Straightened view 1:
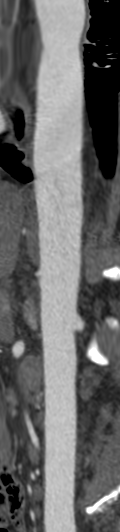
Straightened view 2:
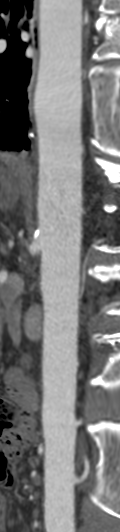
CT angiography: the aorta straightened along its center line, two perpendicular views.
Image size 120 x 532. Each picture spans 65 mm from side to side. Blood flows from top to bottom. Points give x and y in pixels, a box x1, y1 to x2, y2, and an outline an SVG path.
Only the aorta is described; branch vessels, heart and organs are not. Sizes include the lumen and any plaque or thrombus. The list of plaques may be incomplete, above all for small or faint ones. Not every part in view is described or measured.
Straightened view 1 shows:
Aorta from the descending thoracic part to the abdominal part x1=34 y1=0 x2=84 y2=531: single lumen, without aneurysm or stenosis, up to about 24 mm wide on this picture.
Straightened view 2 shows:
Aorta from the descending thoracic part to the abdominal part x1=33 y1=0 x2=82 y2=531: no aneurysm, dissection or stenosis, greatest width here about 24 mm. Calcified plaque: (x=36, y=233).
Conclusion:
No aneurysm, dissection or stenosis here. Atherosclerosis, with aortic wall calcification.